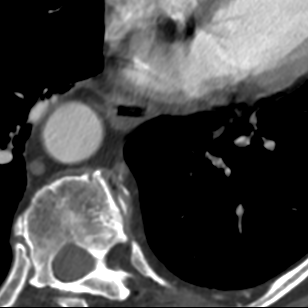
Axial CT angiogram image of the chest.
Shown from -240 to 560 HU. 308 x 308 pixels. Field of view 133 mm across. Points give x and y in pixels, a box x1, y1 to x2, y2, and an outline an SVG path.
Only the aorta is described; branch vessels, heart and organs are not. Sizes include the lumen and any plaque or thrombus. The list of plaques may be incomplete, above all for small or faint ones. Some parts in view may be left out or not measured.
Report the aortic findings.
Descending aorta x1=44 y1=103 x2=100 y2=161: single lumen, without aneurysm or stenosis, about 25 mm across.